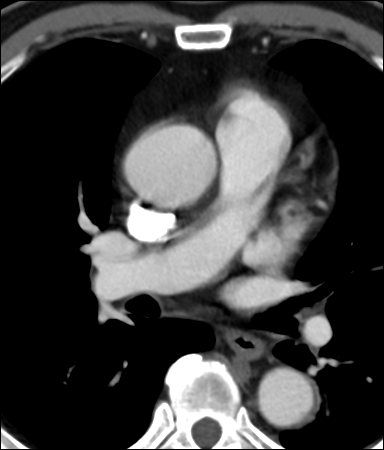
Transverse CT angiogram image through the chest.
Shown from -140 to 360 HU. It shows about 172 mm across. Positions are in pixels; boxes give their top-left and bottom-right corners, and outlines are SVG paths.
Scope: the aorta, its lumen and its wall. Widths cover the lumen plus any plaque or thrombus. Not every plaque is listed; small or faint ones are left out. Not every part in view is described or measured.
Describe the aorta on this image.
Proximal ascending aorta outline M168 126H189L197 129L212 144L215 156V171L203 191L196 198L177 206H159L154 201L141 197L126 174V159L132 147L147 132Z: borderline in width, below aneurysm size; no dissection or stenosis, diameter about 38 mm. Contrast-filled lumen: near 230 HU.
Descending aorta outline M276 369L296 372L317 389V414L306 425L274 426L261 410V384L266 376Z: single lumen, without aneurysm or stenosis, 28 x 25 mm. Non-calcified wall material: outline M312 387L318 391L317 414L306 425L294 426V423L311 408Z, on the left posterior side, near 50 HU.